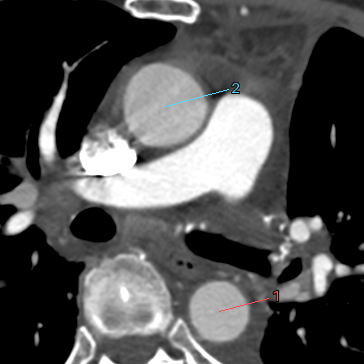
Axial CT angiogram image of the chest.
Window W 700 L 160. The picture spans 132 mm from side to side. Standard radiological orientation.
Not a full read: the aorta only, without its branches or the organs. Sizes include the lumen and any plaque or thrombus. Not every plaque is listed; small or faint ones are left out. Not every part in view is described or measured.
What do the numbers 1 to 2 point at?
1. Patent lumen of the descending aorta.
2. Patent lumen of the ascending aorta.
Normal aorta here.